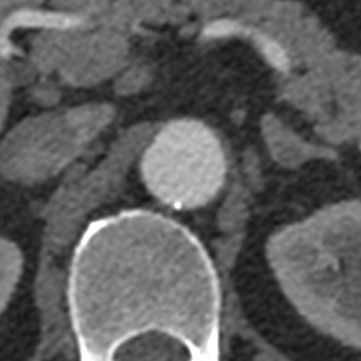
CT angiogram of the aorta, axial slice.
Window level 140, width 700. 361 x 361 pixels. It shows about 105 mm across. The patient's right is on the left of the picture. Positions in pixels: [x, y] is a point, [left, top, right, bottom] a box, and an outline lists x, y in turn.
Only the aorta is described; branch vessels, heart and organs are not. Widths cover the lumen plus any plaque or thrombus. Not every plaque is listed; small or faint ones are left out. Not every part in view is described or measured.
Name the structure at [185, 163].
Lumen of the aorta.
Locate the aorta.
[144, 121, 228, 209].
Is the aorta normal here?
Single lumen, without aneurysm or stenosis.
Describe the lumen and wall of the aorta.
Lumen: about 270 HU. Wall calcification: [177, 205], on the posterior side.
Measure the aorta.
About 25 mm across.